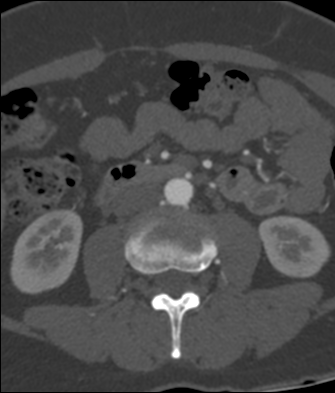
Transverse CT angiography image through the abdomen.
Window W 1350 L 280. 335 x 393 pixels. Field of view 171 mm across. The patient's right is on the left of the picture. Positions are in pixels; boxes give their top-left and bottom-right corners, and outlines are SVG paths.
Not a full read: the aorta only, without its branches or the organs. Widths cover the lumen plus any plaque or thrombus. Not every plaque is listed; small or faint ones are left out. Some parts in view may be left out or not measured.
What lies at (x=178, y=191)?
Contrast-filled lumen of the abdominal aorta.
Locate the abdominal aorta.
x1=165 y1=178 x2=192 y2=205.
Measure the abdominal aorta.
15 x 14 mm.
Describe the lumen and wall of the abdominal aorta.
Contrast-filled lumen: near 500 HU.
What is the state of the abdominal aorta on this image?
Normal.